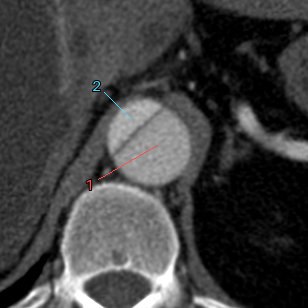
Transverse CT angiography image through the aorta.
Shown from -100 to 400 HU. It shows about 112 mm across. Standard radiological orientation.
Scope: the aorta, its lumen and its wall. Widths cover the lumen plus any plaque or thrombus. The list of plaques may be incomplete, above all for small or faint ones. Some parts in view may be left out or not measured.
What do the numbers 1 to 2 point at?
1. False lumen of the aorta.
2. True lumen of the aorta.
Dissection of the aorta.